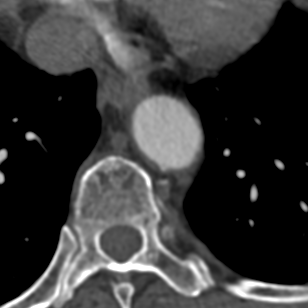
Axial CT angiography image of the chest.
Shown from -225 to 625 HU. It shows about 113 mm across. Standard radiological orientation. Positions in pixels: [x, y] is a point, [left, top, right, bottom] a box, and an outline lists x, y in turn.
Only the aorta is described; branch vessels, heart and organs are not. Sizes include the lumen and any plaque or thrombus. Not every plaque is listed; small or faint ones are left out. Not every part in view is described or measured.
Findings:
Descending aorta [132, 97, 199, 168]: no aneurysm, dissection or stenosis, about 24 mm wide, cut at a slant.
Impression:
No aneurysm, dissection or stenosis here.